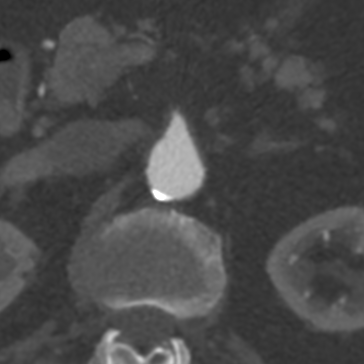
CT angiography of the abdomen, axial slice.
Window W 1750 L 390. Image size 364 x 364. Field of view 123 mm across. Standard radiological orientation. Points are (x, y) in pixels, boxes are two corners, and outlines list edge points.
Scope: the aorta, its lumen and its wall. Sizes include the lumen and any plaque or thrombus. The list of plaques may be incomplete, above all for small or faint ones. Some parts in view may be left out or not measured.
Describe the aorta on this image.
Abdominal aorta: (147, 132)-(205, 202)
- finding: not aneurysmal, dissected or narrowed
- size: 25 x 20 mm
- patent lumen: about 730 HU
- calcified plaque: (159, 196), along the right posterior wall